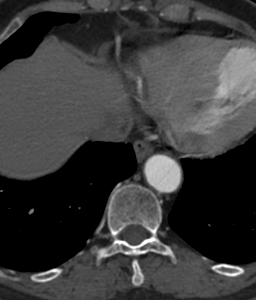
CT angiogram of the aorta, axial slice.
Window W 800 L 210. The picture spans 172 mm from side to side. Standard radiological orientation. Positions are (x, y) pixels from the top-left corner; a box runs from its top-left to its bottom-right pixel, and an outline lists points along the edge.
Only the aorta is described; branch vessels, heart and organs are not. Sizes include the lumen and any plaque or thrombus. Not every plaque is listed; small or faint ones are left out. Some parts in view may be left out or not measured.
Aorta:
Aorta (145, 155)-(179, 191): single lumen, without aneurysm or stenosis, measuring 26 by 22 mm.
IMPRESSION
No aneurysm, dissection or stenosis here.